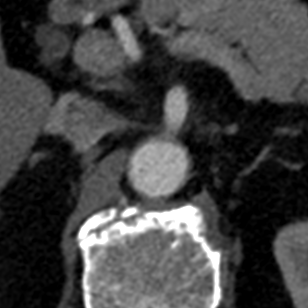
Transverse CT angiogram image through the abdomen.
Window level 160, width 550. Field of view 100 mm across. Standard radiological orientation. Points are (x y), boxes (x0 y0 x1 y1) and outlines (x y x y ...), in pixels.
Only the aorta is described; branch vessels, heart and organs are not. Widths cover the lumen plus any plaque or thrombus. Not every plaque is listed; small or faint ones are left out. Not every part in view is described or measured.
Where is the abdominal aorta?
Outline (149 141 179 145 187 160 183 181 171 193 158 197 139 191 131 179 131 157).
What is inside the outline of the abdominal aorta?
Lumen: near 240 HU.
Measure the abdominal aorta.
Diameter about 19 mm.
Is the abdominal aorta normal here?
Not aneurysmal, dissected or narrowed.